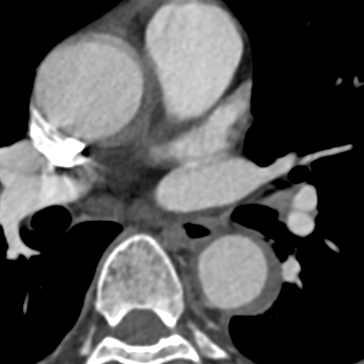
CT angiogram of the chest, axial slice.
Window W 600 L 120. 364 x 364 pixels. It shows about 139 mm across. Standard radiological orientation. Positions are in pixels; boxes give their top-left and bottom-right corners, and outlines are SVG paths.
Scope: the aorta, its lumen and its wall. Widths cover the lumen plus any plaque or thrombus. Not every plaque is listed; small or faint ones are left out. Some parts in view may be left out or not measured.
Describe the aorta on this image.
Proximal ascending aorta outline M99 35L114 37L138 64L141 72L138 107L125 124L106 136L88 141L60 138L49 130L37 111L40 68L55 51L93 41Z: mildly dilated, measuring 43 by 38 mm.
Descending thoracic aorta outline M223 237L258 240L269 246L279 258L283 270L279 290L269 302L255 311L242 315L223 311L207 297L203 289L200 256L207 247Z: mildly dilated, about 31 mm across. Contrast-filled lumen: outline M223 237L248 239L260 249L265 261V278L260 292L248 302L233 308L216 306L207 297L200 278V256L207 247Z, near 230 HU. Non-calcified plaque or thrombus: outline M259 241L269 246L279 258L283 270L279 290L269 302L255 311L242 315L228 313V309L255 298L265 283L266 261L257 245Z, along the left wall.